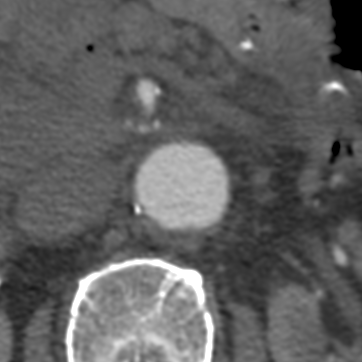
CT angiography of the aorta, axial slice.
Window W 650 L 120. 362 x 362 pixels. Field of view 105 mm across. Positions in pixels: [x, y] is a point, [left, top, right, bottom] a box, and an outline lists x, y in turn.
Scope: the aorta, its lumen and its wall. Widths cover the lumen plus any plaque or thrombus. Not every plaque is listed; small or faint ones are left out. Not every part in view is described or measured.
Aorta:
Aorta [135, 141, 228, 246]: mildly dilated, diameter about 29 mm. Lumen: near 250 HU. Non-calcified plaque or thrombus: outline [143, 215, 165, 230, 203, 230, 212, 225, 215, 230, 198, 243, 175, 246, 156, 239, 142, 225], on the posterior side. Wall calcification: [137, 209], on the right side.
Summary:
Mild dilatation of the aorta. Atherosclerosis, with calcified plaque and non-calcified plaque or thrombus.